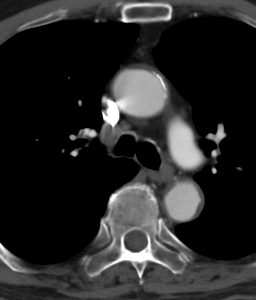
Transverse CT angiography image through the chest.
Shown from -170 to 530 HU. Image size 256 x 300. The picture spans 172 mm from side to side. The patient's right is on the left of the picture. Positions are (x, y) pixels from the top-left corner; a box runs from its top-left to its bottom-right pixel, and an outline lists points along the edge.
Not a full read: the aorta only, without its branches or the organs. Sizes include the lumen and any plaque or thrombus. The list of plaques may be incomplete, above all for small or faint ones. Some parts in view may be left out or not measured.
FINDINGS
Ascending aorta (114, 65)-(168, 115): borderline calibre; not dissected or narrowed, about 35 mm across. Non-calcified wall material: outline (134, 65) (149, 65) (158, 70) (155, 71) (153, 69) (150, 72) (144, 69) (128, 68), along the anterior wall. Wall calcification: (162, 83), along the left anterior wall.
Descending aorta (161, 177)-(203, 222): not aneurysmal, dissected or narrowed, about 30 mm across. Patent lumen: outline (178, 183) (192, 184) (200, 200) (194, 213) (184, 220) (173, 218) (165, 202) (167, 194). Non-calcified wall material: (170, 185), around most of the circumference.
Conclusion:
Borderline calibre of the ascending aorta. Atherosclerosis, with calcified and non-calcified wall material.